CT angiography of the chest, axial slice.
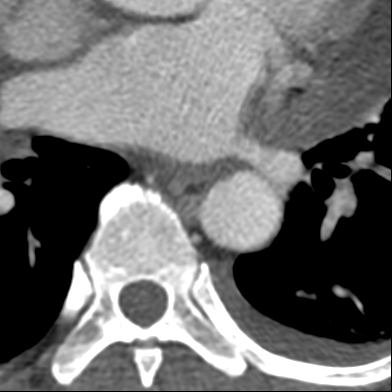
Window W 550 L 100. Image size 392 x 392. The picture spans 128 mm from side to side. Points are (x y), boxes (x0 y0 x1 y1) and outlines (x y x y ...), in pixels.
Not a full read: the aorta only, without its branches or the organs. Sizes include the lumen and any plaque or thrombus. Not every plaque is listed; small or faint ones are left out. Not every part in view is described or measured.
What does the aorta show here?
Descending thoracic aorta: (200 171 281 248)
- finding: single lumen, without aneurysm or stenosis
- size: about 26 mm across